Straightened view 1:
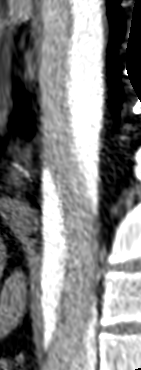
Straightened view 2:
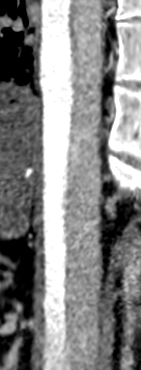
Straightened (curved planar) CT angiography reformats of the aorta in two planes at right angles.
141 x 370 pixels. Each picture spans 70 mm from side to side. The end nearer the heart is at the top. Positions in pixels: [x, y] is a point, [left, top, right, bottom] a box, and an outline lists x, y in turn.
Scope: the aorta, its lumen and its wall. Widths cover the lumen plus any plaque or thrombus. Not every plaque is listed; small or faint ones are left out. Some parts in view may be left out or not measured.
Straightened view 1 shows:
Aorta from the descending thoracic part to the diaphragm [34, 0, 107, 369]: dissection, with two lumens, up to about 33 mm wide on this picture. True lumen: outline [44, 0, 62, 0, 60, 6, 74, 10, 65, 26, 70, 41, 59, 85, 68, 105, 60, 104, 60, 112, 70, 125, 62, 133, 73, 138, 71, 163, 80, 167, 68, 179, 67, 169, 60, 172, 55, 155, 47, 153, 53, 146, 43, 122]; outline [74, 203, 88, 213, 79, 218, 92, 228, 83, 228, 89, 238, 81, 233, 90, 247, 91, 262, 77, 264, 68, 257, 73, 253, 66, 240, 72, 243, 79, 238, 74, 227, 67, 234, 62, 225, 69, 211, 76, 211]. False lumen: outline [45, 163, 51, 165, 56, 184, 64, 186, 58, 196, 64, 221, 61, 226, 67, 243, 65, 251, 69, 258, 63, 267, 62, 288, 54, 308, 55, 329, 48, 342, 45, 340, 41, 302, 44, 199, 41, 188]; outline [72, 0, 102, 1, 103, 102, 94, 214, 89, 208, 92, 199, 81, 188, 87, 180, 80, 176, 68, 181, 83, 167, 73, 162, 77, 137, 69, 135, 70, 117, 64, 110, 69, 106, 64, 99, 65, 78, 77, 21]; outline [92, 307, 96, 311, 92, 342, 95, 351, 94, 369, 84, 369, 87, 362, 84, 337, 88, 324, 93, 318]. Non-calcified wall material: outline [39, 14, 42, 15, 45, 33, 40, 52, 37, 51, 40, 34, 36, 31, 39, 27, 36, 24], about 70 HU.
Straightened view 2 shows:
Aorta from the descending thoracic part to the diaphragm [30, 0, 105, 369]: dissected, with a true and a false lumen, up to about 32 mm wide on this picture. True lumen: [87, 50]. False lumen: [56, 75], about 350 HU. Non-calcified wall material: [38, 39].
Summary:
Dissection of the descending aorta.